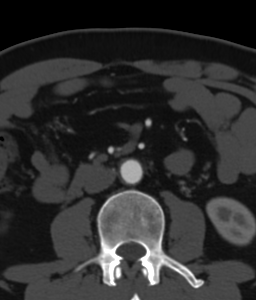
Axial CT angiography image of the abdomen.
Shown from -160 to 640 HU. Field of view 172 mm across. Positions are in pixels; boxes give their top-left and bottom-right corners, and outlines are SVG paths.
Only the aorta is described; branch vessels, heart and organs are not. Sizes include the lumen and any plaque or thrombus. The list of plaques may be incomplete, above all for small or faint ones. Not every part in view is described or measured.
FINDINGS
Abdominal aorta outline M128 160L136 161L141 168L140 178L133 183L124 182L119 174L120 166Z: single lumen, without aneurysm or stenosis, diameter about 16 mm.
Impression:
No aneurysm, dissection or stenosis here.